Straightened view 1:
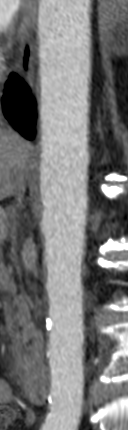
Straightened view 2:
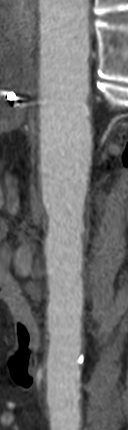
CT angiogram: the aorta straightened along its center line, two perpendicular views.
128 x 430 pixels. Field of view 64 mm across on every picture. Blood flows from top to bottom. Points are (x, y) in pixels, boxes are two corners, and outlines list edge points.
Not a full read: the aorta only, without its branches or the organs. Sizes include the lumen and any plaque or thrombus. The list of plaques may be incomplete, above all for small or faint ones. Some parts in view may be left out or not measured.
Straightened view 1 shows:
Aorta from the descending thoracic part to the abdominal part (38, 0)-(90, 429): no aneurysm, dissection or stenosis, greatest width here about 24 mm. Non-calcified wall material: (45, 275); (46, 295); (48, 407). Wall calcification: (48, 324); (50, 400).
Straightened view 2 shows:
Aorta from the descending thoracic part to the abdominal part (38, 0)-(90, 429): no aneurysm, dissection or stenosis, up to about 25 mm wide on this picture. Non-calcified wall material: (45, 222); (47, 294). Wall calcification: (81, 359).
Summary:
No aneurysm, dissection or stenosis here. Atherosclerosis, with calcified and non-calcified wall material.